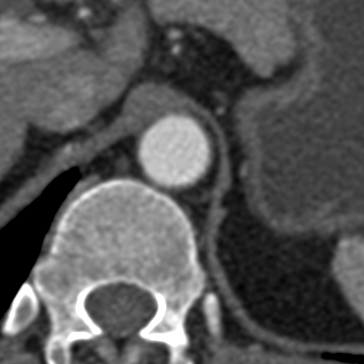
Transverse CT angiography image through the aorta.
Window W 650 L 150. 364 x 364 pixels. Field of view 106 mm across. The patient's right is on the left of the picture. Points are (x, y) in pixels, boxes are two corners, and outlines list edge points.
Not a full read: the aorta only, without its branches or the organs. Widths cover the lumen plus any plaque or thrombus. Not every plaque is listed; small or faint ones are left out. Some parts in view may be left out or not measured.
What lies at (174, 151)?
Contrast-filled lumen of the aorta.
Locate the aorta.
Outline (165, 117) (189, 117) (208, 143) (208, 161) (189, 183) (159, 183) (142, 164) (142, 138).
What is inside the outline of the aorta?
Contrast-filled lumen: near 310 HU.
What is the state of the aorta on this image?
Single lumen, without aneurysm or stenosis.
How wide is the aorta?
About 20 mm across.